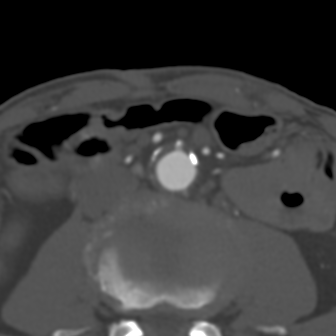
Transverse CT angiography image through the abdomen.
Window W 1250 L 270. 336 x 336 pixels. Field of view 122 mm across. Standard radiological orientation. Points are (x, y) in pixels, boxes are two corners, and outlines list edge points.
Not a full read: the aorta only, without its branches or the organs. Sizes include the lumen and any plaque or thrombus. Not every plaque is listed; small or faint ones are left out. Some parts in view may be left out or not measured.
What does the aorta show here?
Abdominal aorta (151, 144)-(196, 191): not aneurysmal, dissected or narrowed, diameter about 17 mm. Patent lumen: outline (178, 146) (185, 152) (196, 175) (184, 189) (170, 191) (158, 181) (156, 163). Calcified plaque: (193, 158), along the left anterior wall.